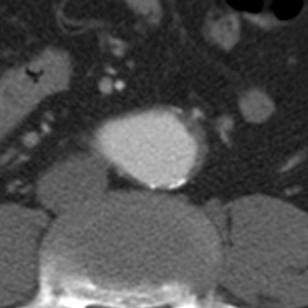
Transverse CT angiography image through the abdomen.
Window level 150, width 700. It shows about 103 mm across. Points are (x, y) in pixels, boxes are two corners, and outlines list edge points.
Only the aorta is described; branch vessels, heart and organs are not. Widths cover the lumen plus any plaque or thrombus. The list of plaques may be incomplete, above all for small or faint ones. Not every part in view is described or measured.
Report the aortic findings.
Abdominal aorta: (98, 112)-(195, 189)
- finding: no dissection or stenosis seen; the true width is hard to judge on this cut
- size: short axis about 25 mm (oblique cut)